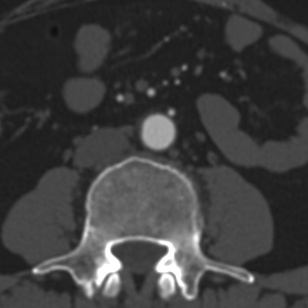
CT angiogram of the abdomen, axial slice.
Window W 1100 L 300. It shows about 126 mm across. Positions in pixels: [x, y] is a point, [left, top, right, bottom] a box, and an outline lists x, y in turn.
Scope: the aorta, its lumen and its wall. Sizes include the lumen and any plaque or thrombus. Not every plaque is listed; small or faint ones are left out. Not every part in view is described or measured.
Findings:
Abdominal aorta [142, 116, 174, 148]: not aneurysmal, dissected or narrowed, 14 x 14 mm.
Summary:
No aneurysm, dissection or stenosis here.